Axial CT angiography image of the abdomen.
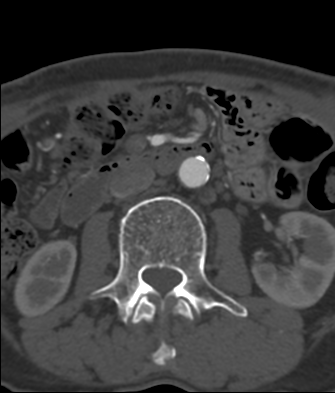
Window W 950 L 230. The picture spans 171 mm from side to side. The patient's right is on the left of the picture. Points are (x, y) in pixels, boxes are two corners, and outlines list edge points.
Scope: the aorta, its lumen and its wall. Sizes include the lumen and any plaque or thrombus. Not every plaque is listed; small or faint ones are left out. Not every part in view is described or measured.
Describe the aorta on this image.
Abdominal aorta (179, 156)-(210, 185): not aneurysmal, dissected or narrowed, 16 x 15 mm. Contrast-filled lumen: near 390 HU. Calcified plaque: (201, 158), along the left anterior wall.